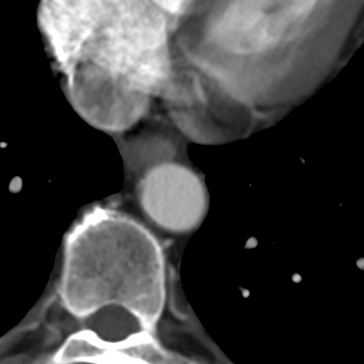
Transverse CT angiogram image through the chest.
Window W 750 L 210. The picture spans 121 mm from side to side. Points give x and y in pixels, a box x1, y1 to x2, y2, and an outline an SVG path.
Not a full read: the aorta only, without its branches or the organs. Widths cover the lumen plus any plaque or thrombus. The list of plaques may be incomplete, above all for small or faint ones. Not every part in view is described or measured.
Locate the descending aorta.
x1=141 y1=164 x2=203 y2=229.
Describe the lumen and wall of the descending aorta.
Lumen: near 340 HU.
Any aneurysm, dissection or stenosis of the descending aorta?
No aneurysm, dissection or stenosis.
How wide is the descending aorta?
Measuring 23 by 20 mm.